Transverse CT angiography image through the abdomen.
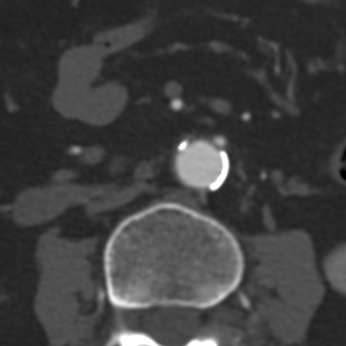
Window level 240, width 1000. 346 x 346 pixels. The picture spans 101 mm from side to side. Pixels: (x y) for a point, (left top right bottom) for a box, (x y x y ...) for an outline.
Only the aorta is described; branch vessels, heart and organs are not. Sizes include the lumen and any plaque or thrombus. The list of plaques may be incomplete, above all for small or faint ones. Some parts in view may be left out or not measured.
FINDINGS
Abdominal aorta outline (182 135 221 138 226 143 230 171 219 189 190 189 172 173 172 149): single lumen, without aneurysm or stenosis, 18 x 16 mm. Contrast-filled lumen: outline (195 140 207 140 217 147 217 161 205 189 186 185 174 166 178 151), near 420 HU. Calcified plaque: (182 146), on the right anterior side; (215 185), on the left posterior side.
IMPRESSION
No aneurysm, dissection or stenosis here. Atherosclerosis, with aortic wall calcification.